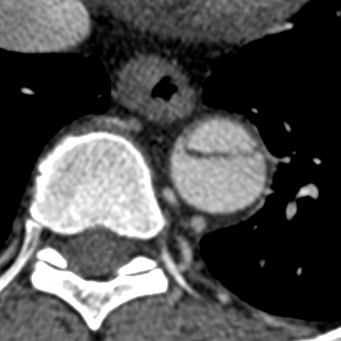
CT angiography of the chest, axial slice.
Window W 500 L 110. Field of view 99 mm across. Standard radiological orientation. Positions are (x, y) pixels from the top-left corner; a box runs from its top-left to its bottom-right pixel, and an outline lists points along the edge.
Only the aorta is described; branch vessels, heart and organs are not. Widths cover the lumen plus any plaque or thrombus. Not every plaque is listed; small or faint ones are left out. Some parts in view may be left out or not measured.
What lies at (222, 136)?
True lumen of the descending thoracic aorta.
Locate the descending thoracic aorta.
(173, 120)-(264, 211).
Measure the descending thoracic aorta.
28 x 26 mm.
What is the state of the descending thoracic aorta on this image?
Dissected, with a true and a false lumen.
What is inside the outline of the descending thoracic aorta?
True lumen: outline (210, 120) (238, 124) (254, 143) (252, 150) (189, 148) (186, 140), along the anterior wall. False lumen: outline (176, 147) (183, 147) (183, 152) (194, 159) (228, 159) (232, 152) (244, 158) (261, 154) (261, 192) (249, 204) (233, 211) (208, 211) (190, 204) (173, 178), along the posterior wall, about 210 HU.